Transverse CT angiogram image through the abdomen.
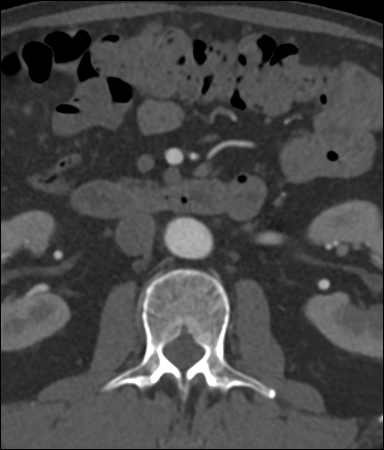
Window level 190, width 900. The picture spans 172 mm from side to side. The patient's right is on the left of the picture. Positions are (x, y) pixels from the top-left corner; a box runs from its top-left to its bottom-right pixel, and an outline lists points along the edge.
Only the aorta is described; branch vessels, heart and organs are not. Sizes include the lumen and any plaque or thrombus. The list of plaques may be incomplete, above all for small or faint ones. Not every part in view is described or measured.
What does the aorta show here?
Abdominal aorta (165, 219)-(210, 257): unremarkable, short axis about 17 mm (oblique cut). Patent lumen: about 340 HU.